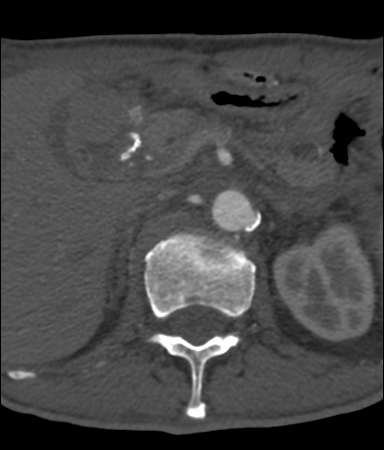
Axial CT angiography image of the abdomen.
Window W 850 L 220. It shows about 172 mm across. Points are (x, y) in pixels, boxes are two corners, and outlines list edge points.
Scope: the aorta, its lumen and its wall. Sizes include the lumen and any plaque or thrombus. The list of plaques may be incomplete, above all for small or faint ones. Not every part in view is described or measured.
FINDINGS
Abdominal aorta (213, 191)-(260, 231): single lumen, without aneurysm or stenosis, short axis about 17 mm (oblique cut). Wall calcification: (257, 222), along the left posterior wall.
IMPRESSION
No aneurysm, dissection or stenosis here. Calcified plaque.